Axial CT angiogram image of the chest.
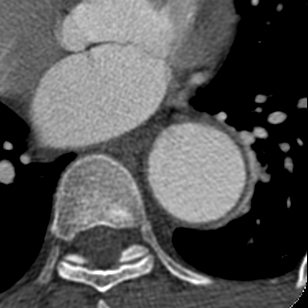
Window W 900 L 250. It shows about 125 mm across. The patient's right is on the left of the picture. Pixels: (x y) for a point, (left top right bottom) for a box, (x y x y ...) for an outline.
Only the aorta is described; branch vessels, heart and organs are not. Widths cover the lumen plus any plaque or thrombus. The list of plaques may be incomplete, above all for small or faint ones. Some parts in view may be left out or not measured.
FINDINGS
Descending thoracic aorta (149 124 244 222): aneurysmal, about 40 mm across.
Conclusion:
Aneurysm of the descending thoracic aorta.